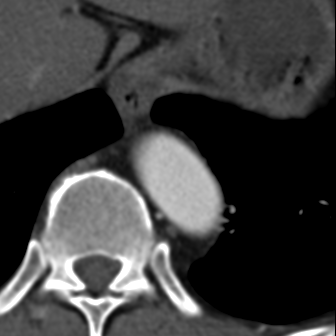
Axial CT angiography image of the chest.
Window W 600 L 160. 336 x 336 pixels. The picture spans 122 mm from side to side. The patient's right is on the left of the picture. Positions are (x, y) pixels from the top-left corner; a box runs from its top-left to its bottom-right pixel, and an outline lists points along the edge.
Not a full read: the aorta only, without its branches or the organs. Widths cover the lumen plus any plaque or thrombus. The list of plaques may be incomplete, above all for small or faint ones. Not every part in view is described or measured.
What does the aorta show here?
[{"segment": "descending aorta", "location": "(138, 136)-(219, 231)", "finding": "no aneurysm, dissection or stenosis", "size": "cut lengthwise, about 22 mm wide"}]